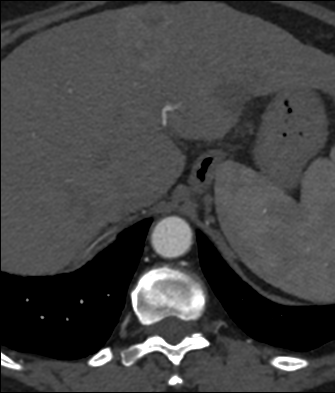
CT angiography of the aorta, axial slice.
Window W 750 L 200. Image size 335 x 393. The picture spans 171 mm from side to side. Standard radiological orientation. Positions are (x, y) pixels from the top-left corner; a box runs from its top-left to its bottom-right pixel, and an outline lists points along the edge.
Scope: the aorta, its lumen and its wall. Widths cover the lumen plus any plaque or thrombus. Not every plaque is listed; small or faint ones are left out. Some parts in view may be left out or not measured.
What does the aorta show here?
[{"segment": "aorta", "location": "outline (167, 217) (178, 217) (190, 231) (189, 245) (177, 256) (164, 256) (153, 245) (153, 231) (157, 224)", "finding": "not aneurysmal, dissected or narrowed", "size": "diameter about 20 mm"}]